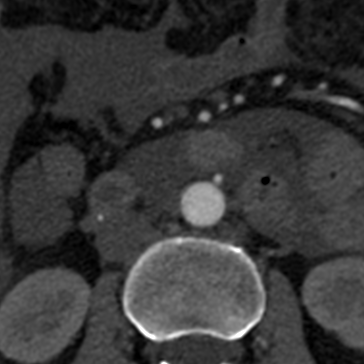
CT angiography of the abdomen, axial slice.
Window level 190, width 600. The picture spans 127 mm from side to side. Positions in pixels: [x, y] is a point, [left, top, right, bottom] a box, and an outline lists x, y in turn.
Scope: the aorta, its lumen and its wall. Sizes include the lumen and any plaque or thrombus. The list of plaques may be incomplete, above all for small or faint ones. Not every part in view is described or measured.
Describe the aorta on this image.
Abdominal aorta: outline [196, 183, 210, 183, 223, 197, 223, 211, 213, 223, 197, 225, 183, 212, 183, 194]
- finding: normal
- size: about 15 mm across